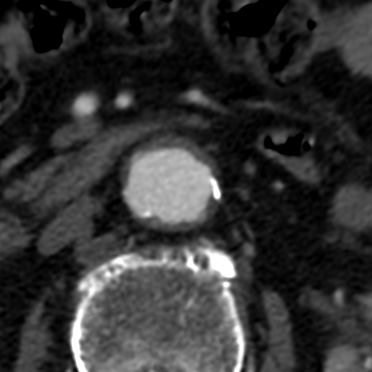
Axial CT angiogram image of the abdomen.
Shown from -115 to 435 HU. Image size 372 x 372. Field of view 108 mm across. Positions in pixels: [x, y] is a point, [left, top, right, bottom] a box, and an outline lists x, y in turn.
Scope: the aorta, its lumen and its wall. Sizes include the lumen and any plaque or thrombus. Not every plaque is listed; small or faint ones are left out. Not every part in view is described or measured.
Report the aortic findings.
Abdominal aorta [126, 140, 220, 233]: mild dilatation, 27 x 26 mm. Contrast-filled lumen: outline [161, 149, 183, 149, 208, 167, 213, 193, 196, 219, 163, 221, 158, 215, 141, 217, 126, 200, 133, 161]. Non-calcified wall material: outline [152, 216, 166, 227, 176, 227, 185, 220, 193, 227, 180, 233, 153, 231, 144, 222], on the posterior side; outline [161, 140, 189, 142, 209, 162, 203, 164, 183, 148, 152, 150, 154, 142], on the anterior side. Wall calcification: [217, 194], along the left wall.